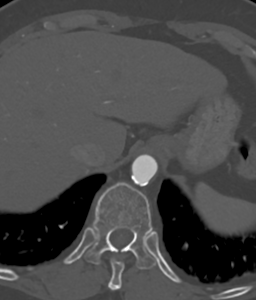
Transverse CT angiogram image through the aorta.
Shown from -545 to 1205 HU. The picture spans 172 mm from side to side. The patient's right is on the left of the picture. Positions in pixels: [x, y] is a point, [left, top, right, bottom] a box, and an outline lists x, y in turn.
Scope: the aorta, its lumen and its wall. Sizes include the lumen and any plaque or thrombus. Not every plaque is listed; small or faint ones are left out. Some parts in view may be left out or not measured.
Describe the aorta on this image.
Aorta: outline [142, 154, 150, 155, 157, 163, 157, 170, 146, 185, 139, 185, 132, 176, 132, 163]
- finding: not aneurysmal, dissected or narrowed
- size: short axis about 17 mm (oblique cut)
- wall calcification: [136, 181], along the posterior wall